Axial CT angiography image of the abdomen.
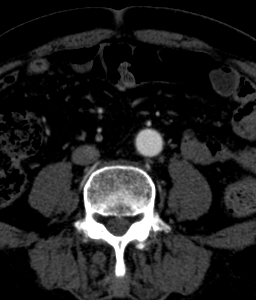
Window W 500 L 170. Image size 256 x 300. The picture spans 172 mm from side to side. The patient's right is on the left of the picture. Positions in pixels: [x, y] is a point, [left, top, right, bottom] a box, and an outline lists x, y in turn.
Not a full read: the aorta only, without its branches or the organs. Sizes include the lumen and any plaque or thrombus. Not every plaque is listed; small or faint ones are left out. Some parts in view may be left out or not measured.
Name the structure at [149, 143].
Lumen of the abdominal aorta.
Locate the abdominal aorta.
[136, 130, 161, 155].
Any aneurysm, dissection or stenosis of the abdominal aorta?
Single lumen, without aneurysm or stenosis.
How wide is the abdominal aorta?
About 18 mm across.
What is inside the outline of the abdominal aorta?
Lumen: about 270 HU.